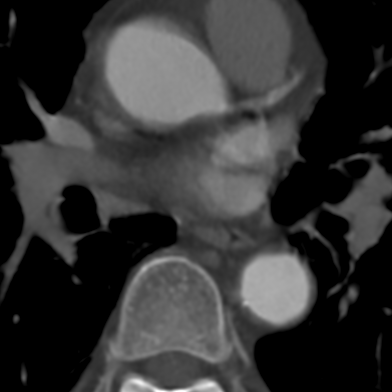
CT angiography of the chest, axial slice.
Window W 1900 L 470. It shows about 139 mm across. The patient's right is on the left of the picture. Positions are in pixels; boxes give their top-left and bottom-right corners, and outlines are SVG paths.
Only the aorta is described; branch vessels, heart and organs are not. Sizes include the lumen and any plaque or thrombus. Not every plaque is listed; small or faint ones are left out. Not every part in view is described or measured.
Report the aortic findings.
Proximal ascending aorta: outline M135 23L161 24L204 53L223 82L225 108L220 113L188 116L181 122H158L133 116L118 101L108 84L106 53L114 36L124 26Z
- finding: no dissection or stenosis seen; the true width is hard to judge on this cut
- size: about 32 mm wide, cut at a slant
- patent lumen: near 600 HU
Descending aorta: outline M266 254L293 256L304 267L308 277L306 306L299 315L285 323L266 321L239 302L243 269L254 258Z
- finding: no aneurysm, dissection or stenosis
- size: diameter about 25 mm
- patent lumen: near 770 HU